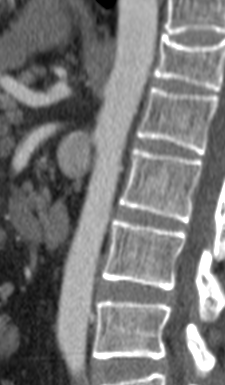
CT angiography of the abdomen, sagittal view.
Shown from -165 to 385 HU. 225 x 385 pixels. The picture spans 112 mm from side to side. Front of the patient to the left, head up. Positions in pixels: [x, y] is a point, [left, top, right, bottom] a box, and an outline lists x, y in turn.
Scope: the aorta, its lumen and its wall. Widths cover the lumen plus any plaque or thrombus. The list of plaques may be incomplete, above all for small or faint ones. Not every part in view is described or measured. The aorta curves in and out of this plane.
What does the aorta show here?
Aorta from the descending thoracic part to the abdominal part outline [119, 0, 156, 0, 152, 61, 121, 146, 117, 163, 120, 168, 95, 261, 84, 350, 82, 354, 65, 354, 58, 336, 60, 301, 68, 258, 98, 158, 94, 137, 105, 104, 106, 85, 117, 56]: unremarkable, up to about 18 mm wide on this picture.